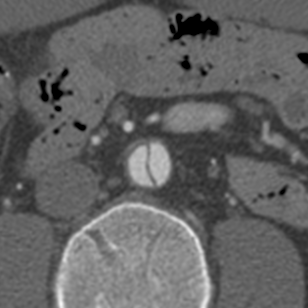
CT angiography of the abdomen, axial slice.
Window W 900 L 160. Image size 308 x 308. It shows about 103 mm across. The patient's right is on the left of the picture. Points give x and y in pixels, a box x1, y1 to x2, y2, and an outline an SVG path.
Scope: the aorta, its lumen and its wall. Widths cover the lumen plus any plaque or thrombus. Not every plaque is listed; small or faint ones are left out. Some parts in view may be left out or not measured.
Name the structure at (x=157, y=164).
True lumen of the abdominal aorta.
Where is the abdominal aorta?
Outline M140 147H160L165 152L167 175L160 182H140L132 174V155Z.
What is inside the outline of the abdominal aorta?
True lumen: outline M155 147H160L167 156V175L160 182L148 179L146 152Z, about 350 HU. False lumen: outline M139 148L145 152L146 182H140L132 170V158Z, on the right side, about 350 HU.
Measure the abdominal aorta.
Measuring 13 by 12 mm.
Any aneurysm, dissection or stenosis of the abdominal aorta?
Dissection.